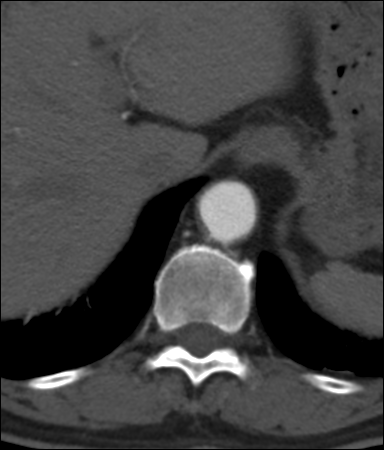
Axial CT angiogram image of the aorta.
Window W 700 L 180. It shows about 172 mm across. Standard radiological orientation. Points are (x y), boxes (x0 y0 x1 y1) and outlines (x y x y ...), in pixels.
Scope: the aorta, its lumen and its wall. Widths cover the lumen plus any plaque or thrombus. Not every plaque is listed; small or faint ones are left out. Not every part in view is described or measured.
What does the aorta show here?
Aorta (195 182 255 242): no aneurysm, dissection or stenosis, about 27 mm across. Non-calcified wall material: outline (197 204 200 204 200 215 209 230 209 235 206 235 197 224), on the right side.